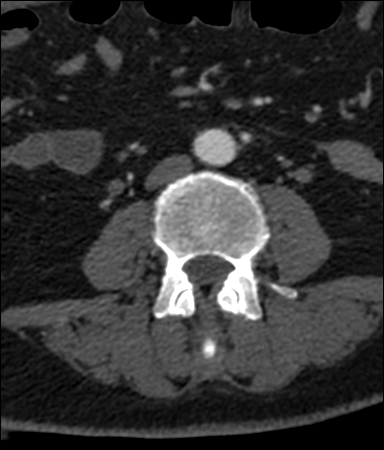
CT angiogram of the abdomen, axial slice.
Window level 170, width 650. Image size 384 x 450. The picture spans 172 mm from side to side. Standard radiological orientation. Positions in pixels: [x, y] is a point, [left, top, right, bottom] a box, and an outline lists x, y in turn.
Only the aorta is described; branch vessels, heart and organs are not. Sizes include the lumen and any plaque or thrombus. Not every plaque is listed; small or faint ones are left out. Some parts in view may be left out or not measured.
Aorta:
Abdominal aorta [195, 129, 234, 164]: not aneurysmal, dissected or narrowed, 18 x 16 mm. Patent lumen: about 290 HU.
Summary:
No aneurysm, dissection or stenosis here.